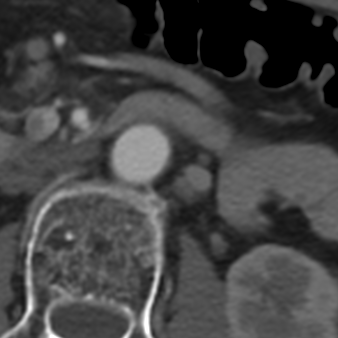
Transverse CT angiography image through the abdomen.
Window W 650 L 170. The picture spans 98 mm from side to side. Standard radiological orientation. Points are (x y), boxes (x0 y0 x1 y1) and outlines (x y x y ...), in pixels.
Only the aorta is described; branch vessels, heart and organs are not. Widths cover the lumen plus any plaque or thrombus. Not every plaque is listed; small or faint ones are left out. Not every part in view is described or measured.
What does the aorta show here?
Abdominal aorta (113 124 169 183): not aneurysmal, dissected or narrowed, diameter about 17 mm. Contrast-filled lumen: about 250 HU.